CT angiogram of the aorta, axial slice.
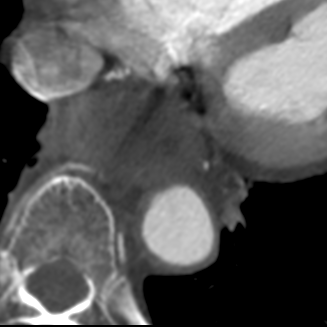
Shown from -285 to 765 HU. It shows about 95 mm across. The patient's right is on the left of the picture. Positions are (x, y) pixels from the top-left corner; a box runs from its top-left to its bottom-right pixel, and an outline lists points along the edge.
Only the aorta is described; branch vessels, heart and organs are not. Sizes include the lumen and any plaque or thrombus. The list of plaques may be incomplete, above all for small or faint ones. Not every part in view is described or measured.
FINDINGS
Aorta outline (152, 186) (189, 189) (208, 212) (212, 231) (221, 242) (221, 254) (202, 273) (172, 275) (156, 268) (144, 256) (135, 238) (135, 212): not aneurysmal, dissected or narrowed, short axis about 22 mm (oblique cut). Patent lumen: (178, 228), about 500 HU. Non-calcified plaque or thrombus: (185, 269), on the posterior side, about 70 HU.
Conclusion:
No aneurysm, dissection or stenosis here. Atherosclerosis, with non-calcified plaque or thrombus.